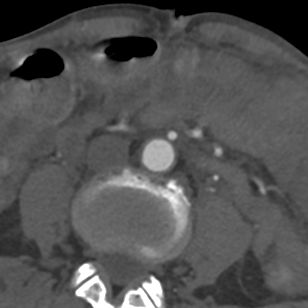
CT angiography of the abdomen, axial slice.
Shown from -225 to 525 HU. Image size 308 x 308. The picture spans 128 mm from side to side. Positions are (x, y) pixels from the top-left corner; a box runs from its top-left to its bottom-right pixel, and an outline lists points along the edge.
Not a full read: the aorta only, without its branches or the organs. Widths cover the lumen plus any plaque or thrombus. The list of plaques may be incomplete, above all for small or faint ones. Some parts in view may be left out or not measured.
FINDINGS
Abdominal aorta (143, 139)-(173, 171): not aneurysmal, dissected or narrowed, 13 x 13 mm. Patent lumen: about 300 HU.
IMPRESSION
No aneurysm, dissection or stenosis here.